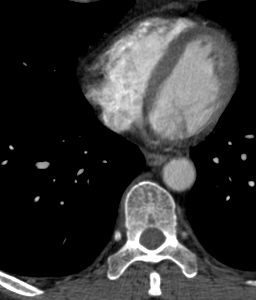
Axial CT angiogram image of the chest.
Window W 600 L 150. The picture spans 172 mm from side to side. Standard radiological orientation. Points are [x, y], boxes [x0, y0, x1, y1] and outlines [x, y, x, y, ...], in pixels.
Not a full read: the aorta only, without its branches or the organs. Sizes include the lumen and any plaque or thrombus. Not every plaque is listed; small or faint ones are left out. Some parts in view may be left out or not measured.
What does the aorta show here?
Descending aorta [164, 159, 193, 189]: normal, about 20 mm across. Contrast-filled lumen: about 230 HU.